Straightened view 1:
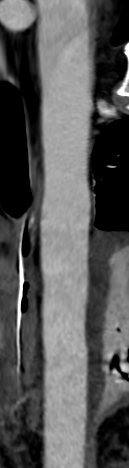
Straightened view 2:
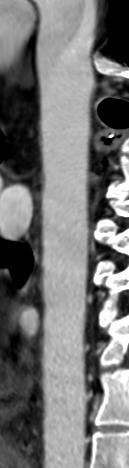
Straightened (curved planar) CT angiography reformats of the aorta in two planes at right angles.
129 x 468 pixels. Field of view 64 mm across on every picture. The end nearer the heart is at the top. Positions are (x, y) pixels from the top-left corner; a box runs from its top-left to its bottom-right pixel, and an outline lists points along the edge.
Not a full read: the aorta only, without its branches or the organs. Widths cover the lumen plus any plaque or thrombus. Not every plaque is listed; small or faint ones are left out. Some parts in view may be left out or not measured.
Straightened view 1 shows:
Aorta from the ascending part to the descending thoracic part (38, 0)-(91, 467): unremarkable, greatest width here about 25 mm.
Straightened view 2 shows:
Aorta from the ascending part to the descending thoracic part (35, 0)-(95, 467): unremarkable, up to about 26 mm wide on this picture.
Impression:
Normal aorta here.